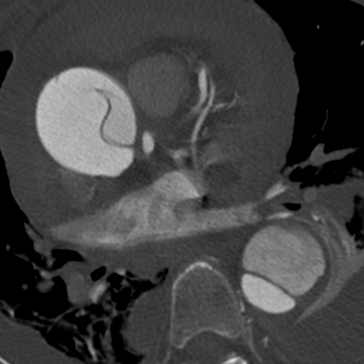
CT angiography of the chest, axial slice.
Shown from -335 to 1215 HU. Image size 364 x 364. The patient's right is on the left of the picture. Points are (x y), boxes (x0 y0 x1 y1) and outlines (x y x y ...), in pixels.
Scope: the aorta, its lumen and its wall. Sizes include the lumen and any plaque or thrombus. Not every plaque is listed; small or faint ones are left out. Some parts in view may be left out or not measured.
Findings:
Proximal ascending aorta (35 68 136 175): dissected, with a true and a false lumen. True lumen: outline (71 68 96 69 112 78 124 90 134 112 136 134 132 143 120 148 106 139 103 124 110 113 110 101 103 97 98 89 88 89 62 77 61 73), on the left anterior side, near 610 HU. False lumen: (69 122), along the right wall, about 720 HU.
Descending thoracic aorta (242 225 327 314): dissection. True lumen: outline (245 273 271 281 295 300 295 305 284 312 265 312 259 309 243 293 242 276), along the right posterior wall, near 690 HU. False lumen: outline (272 225 286 230 306 232 313 237 322 251 323 273 300 295 287 295 283 287 243 266 243 253 250 239 257 232), on the anterior side, about 410 HU. Non-calcified wall material: outline (320 276 325 276 325 285 318 299 301 309 295 309 296 296 306 293), on the left posterior side.
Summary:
Dissection of the proximal ascending aorta and descending thoracic aorta. Stanford type A dissection, since it involves the ascending aorta.